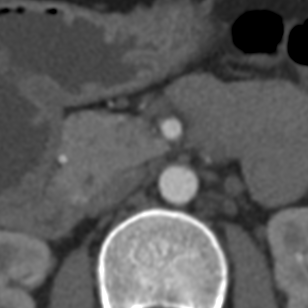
CT angiography of the abdomen, axial slice.
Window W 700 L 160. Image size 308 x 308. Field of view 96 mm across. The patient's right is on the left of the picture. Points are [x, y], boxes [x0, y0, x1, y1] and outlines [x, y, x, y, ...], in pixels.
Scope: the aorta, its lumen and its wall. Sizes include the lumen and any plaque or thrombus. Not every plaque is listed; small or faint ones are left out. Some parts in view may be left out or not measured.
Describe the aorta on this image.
Abdominal aorta: outline [167, 169, 185, 169, 194, 176, 196, 189, 187, 200, 174, 202, 163, 193, 160, 178]
- finding: unremarkable
- size: about 11 mm across
- contrast-filled lumen: about 290 HU